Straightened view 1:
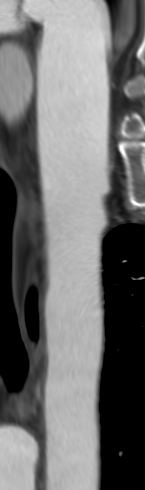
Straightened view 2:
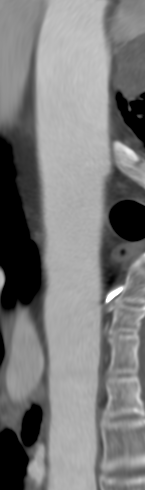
CT angiography: the aorta straightened along its center line, two perpendicular views.
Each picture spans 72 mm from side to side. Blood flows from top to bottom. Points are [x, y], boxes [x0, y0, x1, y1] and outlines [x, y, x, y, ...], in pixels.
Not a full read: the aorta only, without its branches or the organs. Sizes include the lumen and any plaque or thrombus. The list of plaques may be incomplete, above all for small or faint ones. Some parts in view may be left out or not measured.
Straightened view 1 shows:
Aorta from the ascending part to the descending thoracic part [22, 0, 109, 489]: single lumen, without dissection or stenosis; this cut does not show the true width, up to about 34 mm wide on this picture.
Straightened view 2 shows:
Aorta from the ascending part to the descending thoracic part [36, 0, 109, 489]: borderline in width in the ascending part, below aneurysm size; no dissection or stenosis, greatest width here about 36 mm.
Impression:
Borderline calibre of the ascending aorta.